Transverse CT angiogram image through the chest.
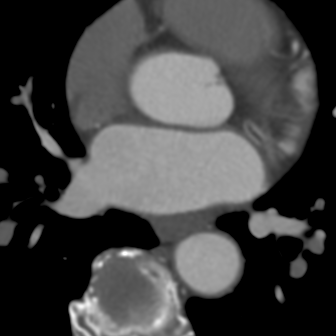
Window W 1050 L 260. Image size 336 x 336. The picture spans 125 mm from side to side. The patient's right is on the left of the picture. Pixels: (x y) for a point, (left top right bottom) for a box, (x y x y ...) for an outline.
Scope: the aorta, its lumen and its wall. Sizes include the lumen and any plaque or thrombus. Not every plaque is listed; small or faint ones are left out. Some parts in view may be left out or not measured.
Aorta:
Proximal ascending aorta outline (159 54 185 54 210 59 216 65 216 78 230 97 227 117 217 125 196 127 165 123 145 114 132 99 130 80 145 59): no aneurysm, dissection or stenosis, about 27 mm wide, cut at a slant.
Descending thoracic aorta outline (199 234 215 234 225 238 237 254 234 278 217 291 195 289 177 269 179 245): no aneurysm, dissection or stenosis, measuring 24 by 22 mm.
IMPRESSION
No aneurysm, dissection or stenosis here.